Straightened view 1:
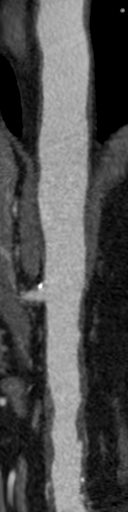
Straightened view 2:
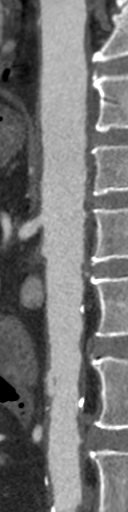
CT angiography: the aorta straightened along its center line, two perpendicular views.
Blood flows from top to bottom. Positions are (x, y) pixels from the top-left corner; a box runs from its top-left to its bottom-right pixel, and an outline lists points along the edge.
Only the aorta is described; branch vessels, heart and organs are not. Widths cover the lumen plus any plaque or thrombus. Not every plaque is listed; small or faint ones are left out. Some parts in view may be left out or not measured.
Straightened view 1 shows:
Aorta from the descending thoracic part to the abdominal part (35, 0)-(89, 511): single lumen, without aneurysm or stenosis. Non-calcified plaque or thrombus: (49, 442); (80, 370); (80, 425). Wall calcification: (40, 286).
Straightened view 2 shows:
Aorta from the descending thoracic part to the abdominal part (37, 0)-(92, 511): not aneurysmal, dissected or narrowed. Non-calcified plaque or thrombus: (80, 426); (86, 45). Wall calcification: (53, 511); (81, 402); (82, 309).
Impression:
No aneurysm, dissection or stenosis here. Atherosclerosis, with calcified and non-calcified wall material.